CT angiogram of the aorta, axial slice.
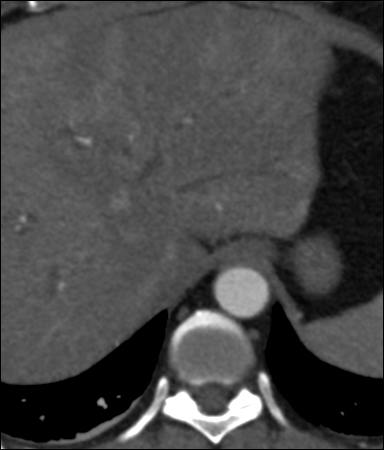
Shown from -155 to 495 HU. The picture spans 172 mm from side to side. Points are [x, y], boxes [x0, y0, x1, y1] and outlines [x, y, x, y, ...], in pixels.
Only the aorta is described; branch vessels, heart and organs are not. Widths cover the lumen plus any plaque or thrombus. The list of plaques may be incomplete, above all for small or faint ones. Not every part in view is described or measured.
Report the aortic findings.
Aorta: [216, 269, 266, 315]
- finding: unremarkable
- size: 23 x 21 mm